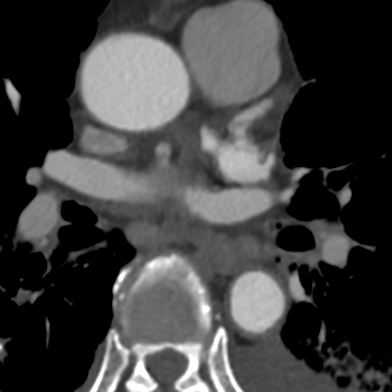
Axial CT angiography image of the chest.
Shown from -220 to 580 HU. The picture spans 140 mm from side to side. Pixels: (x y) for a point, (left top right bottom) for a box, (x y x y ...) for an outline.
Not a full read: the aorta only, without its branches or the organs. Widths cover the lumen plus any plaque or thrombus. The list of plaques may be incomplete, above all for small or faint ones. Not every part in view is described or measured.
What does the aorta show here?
Proximal ascending aorta (79 33 191 131): slightly wide (borderline), with no dissection or stenosis, short axis about 35 mm (oblique cut).
Descending aorta (230 270 285 334): not aneurysmal, dissected or narrowed, 23 x 20 mm.